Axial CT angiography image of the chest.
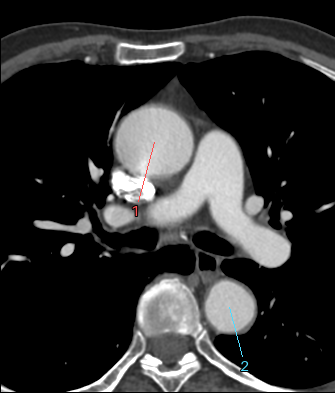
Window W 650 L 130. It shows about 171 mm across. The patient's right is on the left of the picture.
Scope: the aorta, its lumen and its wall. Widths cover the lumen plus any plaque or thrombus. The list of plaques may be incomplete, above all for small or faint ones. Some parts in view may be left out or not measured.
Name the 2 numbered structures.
1. Patent lumen of the ascending aorta.
2. Patent lumen of the descending aorta.
Borderline calibre of the ascending aorta.